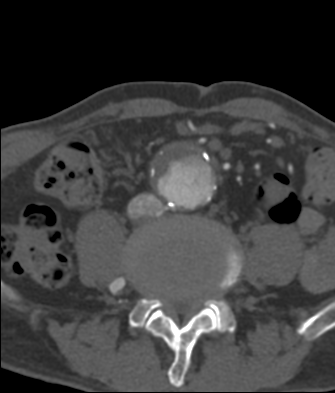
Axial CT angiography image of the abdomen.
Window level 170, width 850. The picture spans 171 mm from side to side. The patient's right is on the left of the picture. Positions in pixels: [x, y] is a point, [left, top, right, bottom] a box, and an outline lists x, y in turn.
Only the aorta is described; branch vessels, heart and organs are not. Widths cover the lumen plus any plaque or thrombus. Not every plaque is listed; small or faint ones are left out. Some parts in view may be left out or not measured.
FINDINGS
Abdominal aorta outline [177, 141, 187, 141, 198, 145, 209, 156, 213, 167, 211, 181, 214, 190, 210, 198, 193, 207, 182, 209, 170, 207, 164, 195, 151, 186, 153, 161, 167, 145]: aneurysm, 35 x 32 mm. Contrast-filled lumen: outline [175, 162, 179, 162, 182, 166, 201, 167, 203, 165, 210, 169, 209, 184, 214, 188, 206, 195, 205, 200, 202, 199, 193, 207, 186, 207, 182, 203, 168, 200, 160, 193, 159, 179, 169, 173], along the posterior wall, near 260 HU. Non-calcified wall material: outline [177, 141, 187, 141, 198, 145, 209, 156, 211, 165, 200, 166, 196, 165, 194, 161, 192, 164, 185, 165, 175, 161, 168, 173, 160, 177, 158, 184, 155, 185, 152, 177, 153, 161, 167, 145], on the anterior side, about 50 HU. Wall calcification: [170, 204], along the posterior wall; [208, 198], on the left posterior side.
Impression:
Aneurysm of the abdominal aorta. Calcified plaque and non-calcified plaque or thrombus.